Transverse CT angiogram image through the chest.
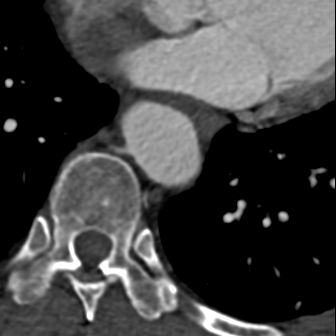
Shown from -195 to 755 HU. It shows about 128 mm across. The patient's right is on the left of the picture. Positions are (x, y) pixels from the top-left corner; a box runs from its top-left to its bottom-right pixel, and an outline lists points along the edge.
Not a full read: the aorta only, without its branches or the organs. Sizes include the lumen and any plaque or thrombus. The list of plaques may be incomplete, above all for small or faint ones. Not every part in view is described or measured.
Aorta:
Descending aorta (124, 102)-(198, 184): no aneurysm, dissection or stenosis, about 25 mm wide, cut at a slant. Contrast-filled lumen: about 380 HU.
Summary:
No aneurysm, dissection or stenosis here.